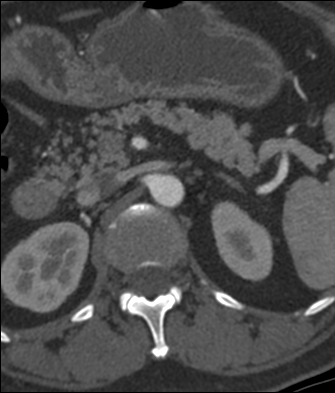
CT angiography of the abdomen, axial slice.
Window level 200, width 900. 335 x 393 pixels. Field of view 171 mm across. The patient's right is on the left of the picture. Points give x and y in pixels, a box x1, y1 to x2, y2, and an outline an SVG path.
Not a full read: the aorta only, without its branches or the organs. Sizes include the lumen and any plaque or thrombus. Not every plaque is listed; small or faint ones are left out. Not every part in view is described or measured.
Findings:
Abdominal aorta x1=145 y1=174 x2=182 y2=205: unremarkable, short axis about 14 mm (oblique cut).
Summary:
Normal aorta here.